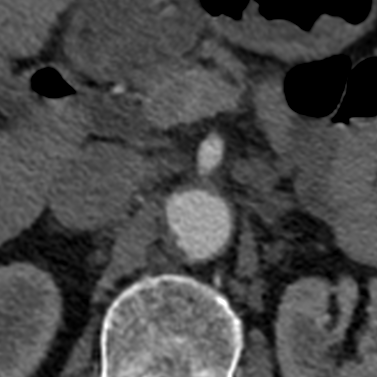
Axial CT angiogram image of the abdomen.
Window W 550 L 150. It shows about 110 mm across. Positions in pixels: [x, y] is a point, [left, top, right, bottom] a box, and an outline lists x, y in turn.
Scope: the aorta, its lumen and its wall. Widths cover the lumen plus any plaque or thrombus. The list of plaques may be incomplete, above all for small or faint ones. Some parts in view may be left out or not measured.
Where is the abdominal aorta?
[167, 192, 228, 257].
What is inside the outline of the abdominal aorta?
Lumen: about 220 HU.
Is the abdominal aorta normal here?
No aneurysm, dissection or stenosis.
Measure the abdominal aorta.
About 19 mm across.